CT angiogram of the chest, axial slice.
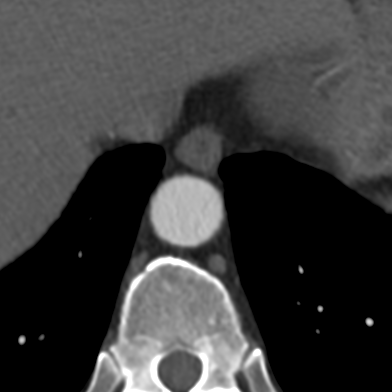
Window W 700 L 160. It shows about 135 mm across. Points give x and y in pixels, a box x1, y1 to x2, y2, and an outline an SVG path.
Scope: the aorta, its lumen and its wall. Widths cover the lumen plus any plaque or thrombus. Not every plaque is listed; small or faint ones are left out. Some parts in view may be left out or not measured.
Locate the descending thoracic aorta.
x1=154 y1=178 x2=219 y2=243.
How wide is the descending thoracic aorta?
Diameter about 23 mm.
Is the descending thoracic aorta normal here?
Unremarkable.
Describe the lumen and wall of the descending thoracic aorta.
Contrast-filled lumen: about 310 HU.